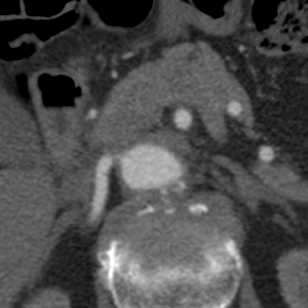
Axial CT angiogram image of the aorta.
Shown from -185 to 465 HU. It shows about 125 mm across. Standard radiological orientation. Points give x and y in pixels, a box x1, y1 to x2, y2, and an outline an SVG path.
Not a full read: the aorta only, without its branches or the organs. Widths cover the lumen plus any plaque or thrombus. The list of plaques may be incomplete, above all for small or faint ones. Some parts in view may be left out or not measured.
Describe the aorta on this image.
[{"segment": "aorta", "location": "x1=120 y1=146 x2=180 y2=193", "finding": "single lumen, without aneurysm or stenosis", "size": "short axis about 19 mm (oblique cut)"}]